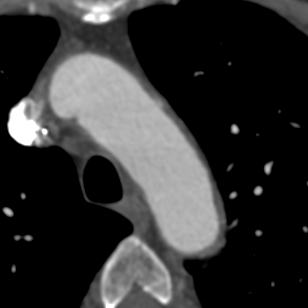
Axial CT angiography image of the upper chest.
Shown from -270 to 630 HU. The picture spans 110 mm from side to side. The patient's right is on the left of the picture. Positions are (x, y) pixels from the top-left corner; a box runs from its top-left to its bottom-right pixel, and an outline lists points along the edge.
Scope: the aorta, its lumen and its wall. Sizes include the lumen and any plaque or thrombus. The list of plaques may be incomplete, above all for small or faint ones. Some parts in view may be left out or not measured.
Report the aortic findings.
Aortic arch: outline (74, 55) (99, 55) (115, 62) (146, 83) (182, 123) (225, 209) (225, 234) (214, 251) (185, 253) (170, 245) (162, 236) (143, 188) (125, 166) (84, 127) (71, 118) (61, 118) (53, 110) (49, 100) (51, 78) (55, 70)
- finding: no aneurysm, dissection or stenosis
- size: seen along its length, about 27 mm in width
- contrast-filled lumen: about 350 HU
- non-calcified plaque or thrombus: (219, 206), near 40 HU